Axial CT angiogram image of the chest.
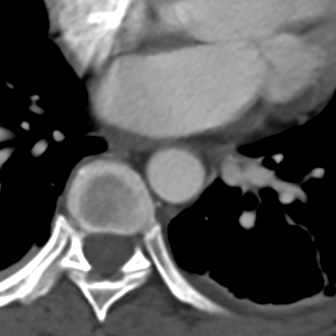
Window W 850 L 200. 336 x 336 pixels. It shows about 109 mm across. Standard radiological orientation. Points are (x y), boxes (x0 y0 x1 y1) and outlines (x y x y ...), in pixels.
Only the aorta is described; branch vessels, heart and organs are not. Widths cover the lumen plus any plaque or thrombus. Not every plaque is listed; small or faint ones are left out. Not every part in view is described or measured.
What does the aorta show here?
Descending aorta: (148 149 203 201)
- finding: no aneurysm, dissection or stenosis
- size: diameter about 18 mm